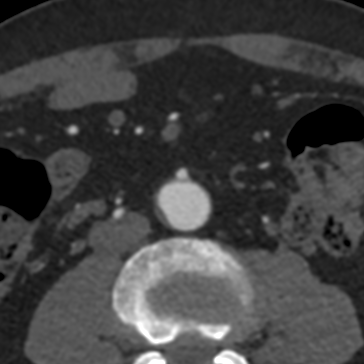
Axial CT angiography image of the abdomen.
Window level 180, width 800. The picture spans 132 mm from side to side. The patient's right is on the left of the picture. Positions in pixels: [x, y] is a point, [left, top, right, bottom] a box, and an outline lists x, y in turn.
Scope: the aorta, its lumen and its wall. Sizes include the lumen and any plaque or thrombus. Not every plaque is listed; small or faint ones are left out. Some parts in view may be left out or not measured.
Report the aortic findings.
Abdominal aorta [155, 181, 208, 228]: no aneurysm, dissection or stenosis, diameter about 19 mm. Non-calcified wall material: [160, 215], on the right posterior side.